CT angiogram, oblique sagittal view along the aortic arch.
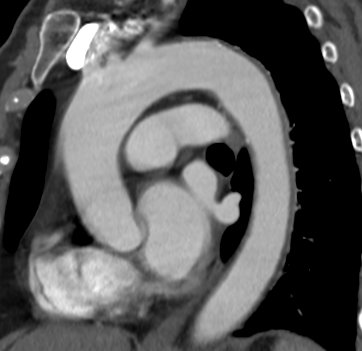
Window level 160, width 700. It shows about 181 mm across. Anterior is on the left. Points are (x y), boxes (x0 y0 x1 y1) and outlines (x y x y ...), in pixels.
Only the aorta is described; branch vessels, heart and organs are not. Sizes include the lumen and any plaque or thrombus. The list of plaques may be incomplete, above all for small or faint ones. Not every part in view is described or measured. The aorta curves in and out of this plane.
FINDINGS
Aorta from the ascending part to the descending thoracic part (61 39 297 340): not aneurysmal, dissected or narrowed, up to about 33 mm wide on this picture. Non-calcified wall material: outline (258 298 260 302 254 307 251 318 245 323 236 325 235 323); outline (252 210 254 212 253 225 239 252 239 245 246 232 246 212); outline (264 71 267 71 274 80 281 97 280 106 286 114 287 130 291 137 297 180 295 192 297 209 291 213 288 212 290 191 282 125).
IMPRESSION
No aneurysm, dissection or stenosis here. Atherosclerosis, with non-calcified plaque or thrombus.